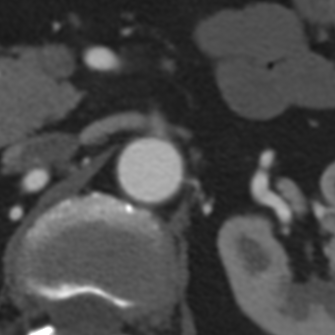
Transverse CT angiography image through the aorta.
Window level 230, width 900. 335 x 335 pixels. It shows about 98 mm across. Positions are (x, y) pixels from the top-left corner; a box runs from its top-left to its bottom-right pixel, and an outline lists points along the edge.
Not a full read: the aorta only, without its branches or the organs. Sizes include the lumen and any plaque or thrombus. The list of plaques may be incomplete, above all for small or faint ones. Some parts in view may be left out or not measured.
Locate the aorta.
(118, 138)-(182, 203).
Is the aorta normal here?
No aneurysm, dissection or stenosis.
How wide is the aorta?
Measuring 20 by 19 mm.
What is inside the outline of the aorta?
Contrast-filled lumen: near 380 HU.